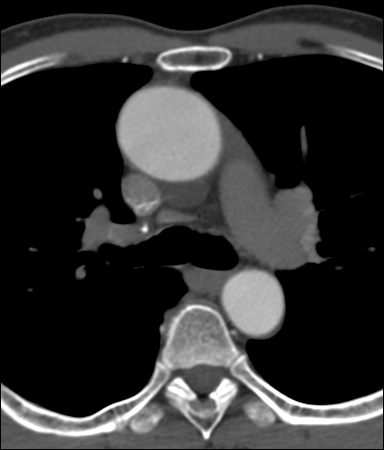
CT angiography of the chest, axial slice.
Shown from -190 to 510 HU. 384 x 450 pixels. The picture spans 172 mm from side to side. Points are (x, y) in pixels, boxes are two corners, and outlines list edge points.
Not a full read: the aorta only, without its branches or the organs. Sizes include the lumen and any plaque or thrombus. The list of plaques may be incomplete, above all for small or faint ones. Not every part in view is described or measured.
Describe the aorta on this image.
[{"segment": "ascending aorta", "location": "(117, 86)-(221, 180)", "finding": "aneurysmal dilatation", "size": "measuring 48 by 42 mm", "lumen": "about 270 HU"},
{"segment": "descending thoracic aorta", "location": "(221, 270)-(284, 338)", "finding": "not aneurysmal, dissected or narrowed", "size": "diameter about 30 mm", "lumen": "near 310 HU"}]